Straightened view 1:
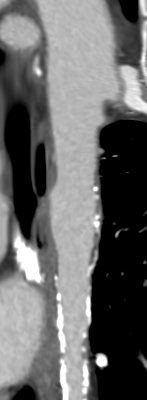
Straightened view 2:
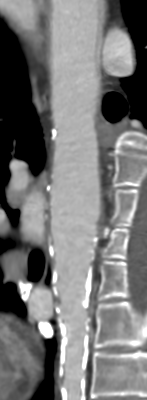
CT angiogram: the aorta straightened along its center line, two perpendicular views.
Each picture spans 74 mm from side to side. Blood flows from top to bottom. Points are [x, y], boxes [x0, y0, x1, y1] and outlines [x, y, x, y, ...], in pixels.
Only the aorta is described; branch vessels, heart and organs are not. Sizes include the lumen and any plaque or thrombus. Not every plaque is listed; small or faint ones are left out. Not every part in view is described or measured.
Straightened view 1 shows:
Aorta from the ascending part to the descending thoracic part outline [36, 0, 101, 0, 119, 81, 118, 96, 102, 100, 103, 120, 94, 131, 92, 179, 101, 213, 89, 261, 94, 265, 92, 324, 84, 343, 87, 399, 63, 399, 59, 374, 59, 254, 50, 215, 58, 165, 48, 38]: wider than usual in the descending part, up to about 33 mm wide on this picture. Wall calcification: [60, 322]; [65, 395]; [85, 370]; [88, 312]; [95, 188].
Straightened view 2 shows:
Aorta from the ascending part to the descending thoracic part [46, 0, 99, 399]: single lumen, without aneurysm or stenosis, up to about 24 mm wide on this picture. Wall calcification: [64, 341]; [84, 361]; [88, 287].
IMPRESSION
Mild dilatation of the descending aorta. Atherosclerosis, with aortic wall calcification.